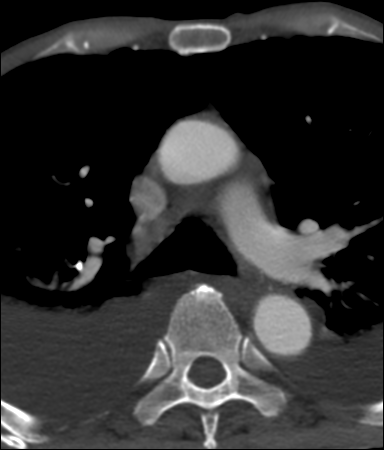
Axial CT angiogram image of the chest.
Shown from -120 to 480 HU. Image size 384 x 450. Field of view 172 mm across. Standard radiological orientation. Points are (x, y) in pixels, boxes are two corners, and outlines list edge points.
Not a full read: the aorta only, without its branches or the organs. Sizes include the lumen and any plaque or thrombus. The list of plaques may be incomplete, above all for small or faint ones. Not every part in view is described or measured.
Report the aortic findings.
Ascending aorta (159, 120)-(236, 182): not aneurysmal, dissected or narrowed, about 28 mm wide, cut at a slant.
Descending aorta (254, 296)-(309, 353): single lumen, without aneurysm or stenosis, 28 x 24 mm. Lumen: about 270 HU.